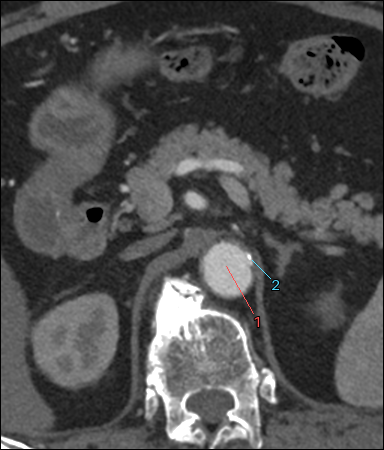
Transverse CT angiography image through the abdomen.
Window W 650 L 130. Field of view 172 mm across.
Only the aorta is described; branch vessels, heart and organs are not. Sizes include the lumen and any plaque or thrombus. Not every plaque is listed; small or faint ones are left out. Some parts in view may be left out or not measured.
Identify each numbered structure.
1. Patent lumen of the abdominal aorta.
2. Wall calcification in the abdominal aorta.
No aneurysm, dissection or stenosis here. Atherosclerosis, with calcified plaque and non-calcified plaque or thrombus.